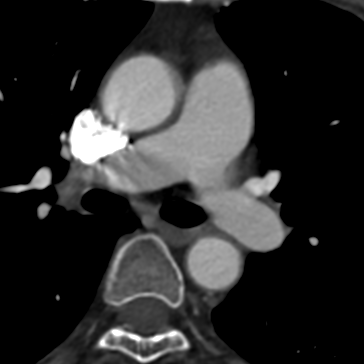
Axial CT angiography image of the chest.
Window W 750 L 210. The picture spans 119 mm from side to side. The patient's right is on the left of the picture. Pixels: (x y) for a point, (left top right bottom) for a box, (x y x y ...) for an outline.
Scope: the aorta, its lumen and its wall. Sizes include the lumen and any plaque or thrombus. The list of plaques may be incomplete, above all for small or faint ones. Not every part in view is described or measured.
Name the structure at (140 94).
Lumen of the ascending aorta.
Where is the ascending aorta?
(105 56 174 129).
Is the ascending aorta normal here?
No aneurysm, dissection or stenosis.
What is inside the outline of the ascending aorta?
Lumen: about 330 HU.
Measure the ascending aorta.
26 x 22 mm.
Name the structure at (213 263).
Lumen of the descending aorta.
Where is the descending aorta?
(187 237 239 288).
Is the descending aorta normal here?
Single lumen, without aneurysm or stenosis.
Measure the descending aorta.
Measuring 18 by 17 mm.
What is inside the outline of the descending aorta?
Lumen: near 310 HU.